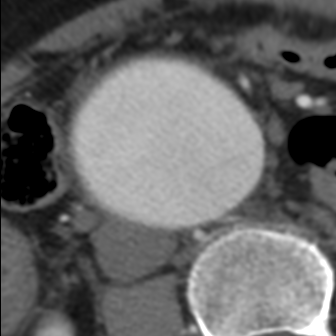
Transverse CT angiogram image through the abdomen.
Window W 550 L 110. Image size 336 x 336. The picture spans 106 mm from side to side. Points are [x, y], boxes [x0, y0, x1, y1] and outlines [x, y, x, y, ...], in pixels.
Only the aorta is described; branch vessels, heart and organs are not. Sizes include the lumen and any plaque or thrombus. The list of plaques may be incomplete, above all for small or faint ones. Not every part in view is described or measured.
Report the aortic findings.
Abdominal aorta [72, 60, 263, 227]: aneurysmal dilatation, 61 x 53 mm.